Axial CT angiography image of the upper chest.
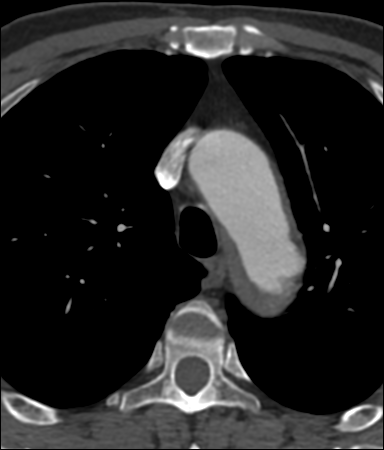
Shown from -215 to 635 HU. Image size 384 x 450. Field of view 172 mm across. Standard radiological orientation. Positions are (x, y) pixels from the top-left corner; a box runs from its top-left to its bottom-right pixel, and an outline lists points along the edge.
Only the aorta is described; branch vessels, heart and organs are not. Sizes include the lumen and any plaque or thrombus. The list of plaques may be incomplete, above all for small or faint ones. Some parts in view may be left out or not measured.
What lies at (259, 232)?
Contrast-filled lumen of the aortic arch.
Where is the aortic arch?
(189, 131)-(303, 312).
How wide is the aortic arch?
Seen along its length, about 34 mm in width.
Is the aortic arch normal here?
Non-enhancing thickening of the wall.
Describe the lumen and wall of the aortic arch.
Contrast-filled lumen: (259, 232), taking 75% of the vessel's area. Wall thickening: outline (222, 227) (234, 241) (248, 278) (260, 290) (281, 294) (284, 288) (292, 284) (290, 278) (299, 274) (296, 290) (282, 308) (275, 312) (259, 312) (237, 293) (227, 263) (228, 252) (222, 242); outline (270, 163) (278, 170) (287, 198) (288, 213) (285, 213) (282, 207); outline (287, 215) (293, 219) (294, 231) (302, 245) (303, 255) (299, 254) (290, 239).